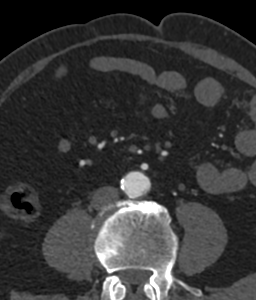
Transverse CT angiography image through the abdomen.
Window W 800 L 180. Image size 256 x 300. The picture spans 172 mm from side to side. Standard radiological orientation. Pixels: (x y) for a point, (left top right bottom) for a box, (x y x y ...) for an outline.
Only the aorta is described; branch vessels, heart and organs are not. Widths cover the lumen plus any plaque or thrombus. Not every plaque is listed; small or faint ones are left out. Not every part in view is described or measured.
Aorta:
Abdominal aorta (121 172 148 197): single lumen, without aneurysm or stenosis, 19 x 16 mm. Wall calcification: (122 181), along the right wall.
Conclusion:
No aneurysm, dissection or stenosis here. Atherosclerosis, with calcified plaque.